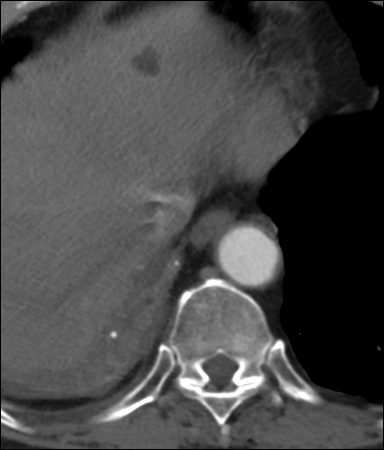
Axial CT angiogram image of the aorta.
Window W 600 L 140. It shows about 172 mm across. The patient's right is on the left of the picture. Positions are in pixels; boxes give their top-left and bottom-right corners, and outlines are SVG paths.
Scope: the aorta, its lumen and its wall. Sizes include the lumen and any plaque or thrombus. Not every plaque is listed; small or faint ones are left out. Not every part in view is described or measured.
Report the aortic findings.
Aorta: x1=216 y1=225 x2=281 y2=285
- finding: single lumen, without aneurysm or stenosis
- size: diameter about 28 mm